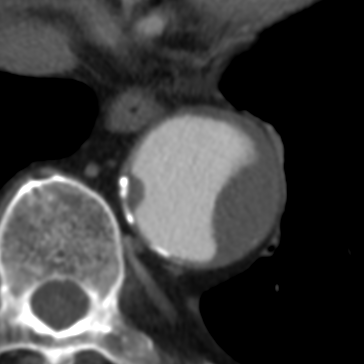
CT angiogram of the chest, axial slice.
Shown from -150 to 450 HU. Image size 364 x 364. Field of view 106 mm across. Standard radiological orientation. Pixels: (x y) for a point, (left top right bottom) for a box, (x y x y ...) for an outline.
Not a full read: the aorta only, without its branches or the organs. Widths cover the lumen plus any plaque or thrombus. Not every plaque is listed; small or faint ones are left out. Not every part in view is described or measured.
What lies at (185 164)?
Patent lumen of the descending thoracic aorta.
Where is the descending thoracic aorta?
(119 105 283 263).
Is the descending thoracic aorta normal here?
Aneurysmal.
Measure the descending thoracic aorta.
Diameter about 47 mm.
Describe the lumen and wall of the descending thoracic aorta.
Patent lumen: (185 164). Non-calcified plaque or thrombus: outline (130 173 143 184 143 200 134 211 126 196), on the right side; outline (193 105 215 105 250 119 269 138 283 173 283 195 269 230 250 249 225 260 212 258 215 241 210 219 215 198 226 180 247 161 252 148 243 134 223 121 176 116 177 110), on the left side. Calcified plaque: (123 181), on the right side; (130 218), along the right wall; (162 251), on the right posterior side.